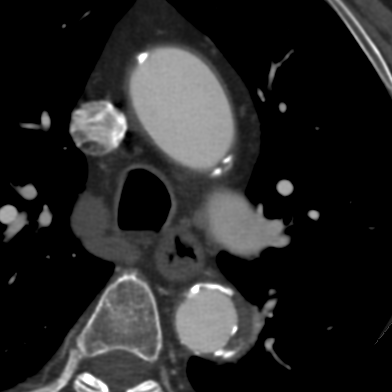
CT of the chest, axial slice.
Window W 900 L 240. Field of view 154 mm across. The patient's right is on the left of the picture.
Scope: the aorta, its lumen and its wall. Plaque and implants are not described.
Aortic parts shown: ascending aorta and descending aorta.
This is an arterial-phase CT angiogram. Attenuation in the aorta is near 360 HU.